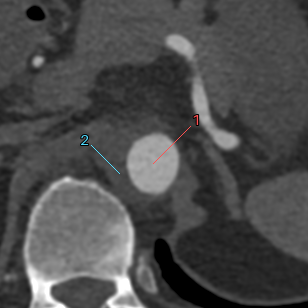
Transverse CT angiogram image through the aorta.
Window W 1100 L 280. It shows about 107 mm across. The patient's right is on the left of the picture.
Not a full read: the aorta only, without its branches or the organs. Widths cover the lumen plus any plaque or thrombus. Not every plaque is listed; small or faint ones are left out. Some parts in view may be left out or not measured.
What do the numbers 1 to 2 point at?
1. Lumen of the aorta.
2. Non-calcified plaque or thrombus in the aorta.
No aneurysm, dissection or stenosis here. Non-calcified plaque or thrombus.